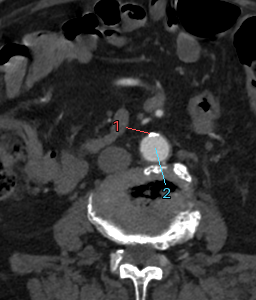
Axial CT angiography image of the abdomen.
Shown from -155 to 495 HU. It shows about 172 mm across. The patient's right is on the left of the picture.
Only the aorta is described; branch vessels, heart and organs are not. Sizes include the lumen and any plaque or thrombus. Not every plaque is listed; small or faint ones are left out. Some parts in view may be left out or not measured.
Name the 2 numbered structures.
1. Calcified plaque in the abdominal aorta.
2. Lumen of the abdominal aorta.
No aneurysm, dissection or stenosis here. Atherosclerosis, with aortic wall calcification.